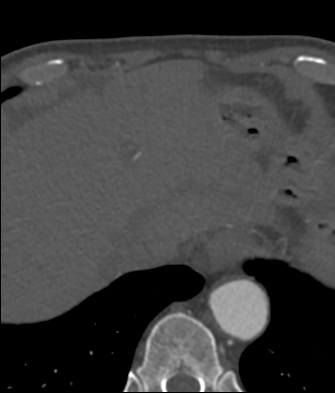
Axial CT angiogram image of the chest.
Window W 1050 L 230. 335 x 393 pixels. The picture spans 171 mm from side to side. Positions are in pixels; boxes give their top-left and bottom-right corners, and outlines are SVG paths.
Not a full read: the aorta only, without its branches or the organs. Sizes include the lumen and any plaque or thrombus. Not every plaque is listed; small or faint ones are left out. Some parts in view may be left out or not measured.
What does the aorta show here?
Descending thoracic aorta x1=210 y1=280 x2=266 y2=338: single lumen, without aneurysm or stenosis, diameter about 30 mm.